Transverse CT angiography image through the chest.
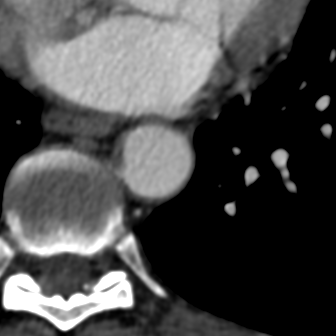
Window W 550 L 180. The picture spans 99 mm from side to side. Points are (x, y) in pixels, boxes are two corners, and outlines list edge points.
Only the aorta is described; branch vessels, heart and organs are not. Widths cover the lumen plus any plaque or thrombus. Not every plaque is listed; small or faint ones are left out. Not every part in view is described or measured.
Aorta:
Descending thoracic aorta (114, 126)-(190, 202): single lumen, without aneurysm or stenosis, about 23 mm across. Non-calcified wall material: (118, 158), on the right side.
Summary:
No aneurysm, dissection or stenosis here. Non-calcified plaque or thrombus.